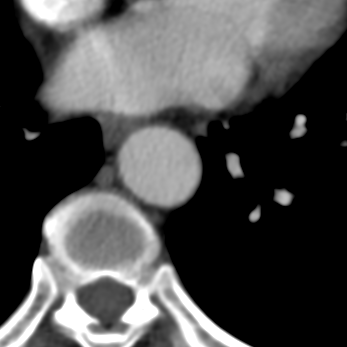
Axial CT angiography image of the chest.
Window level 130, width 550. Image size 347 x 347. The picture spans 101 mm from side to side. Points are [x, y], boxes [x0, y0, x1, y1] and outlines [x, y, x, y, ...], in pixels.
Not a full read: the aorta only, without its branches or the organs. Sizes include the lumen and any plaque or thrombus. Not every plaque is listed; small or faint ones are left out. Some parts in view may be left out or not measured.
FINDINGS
Descending aorta [120, 128, 197, 203]: single lumen, without aneurysm or stenosis, 24 x 21 mm.
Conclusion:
No aneurysm, dissection or stenosis here.